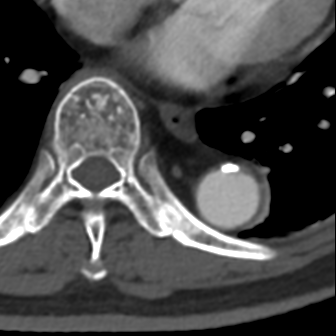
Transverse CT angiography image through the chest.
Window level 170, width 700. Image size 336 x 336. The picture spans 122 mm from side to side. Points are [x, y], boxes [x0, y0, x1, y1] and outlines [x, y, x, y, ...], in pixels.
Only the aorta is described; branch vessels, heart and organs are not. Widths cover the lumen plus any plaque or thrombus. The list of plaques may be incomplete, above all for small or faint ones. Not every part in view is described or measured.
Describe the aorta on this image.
Descending aorta: [198, 162, 267, 228]
- finding: not aneurysmal, dissected or narrowed
- size: measuring 26 by 24 mm
- contrast-filled lumen: outline [218, 170, 222, 175, 248, 175, 256, 185, 256, 209, 241, 224, 228, 227, 213, 224, 203, 216, 198, 205, 200, 185, 210, 173]
- non-calcified wall material: outline [242, 164, 256, 170, 267, 185, 267, 207, 261, 217, 246, 228, 242, 224, 255, 213, 259, 194, 255, 181, 240, 171], along the left wall
- calcified plaque: [228, 168], on the anterior side